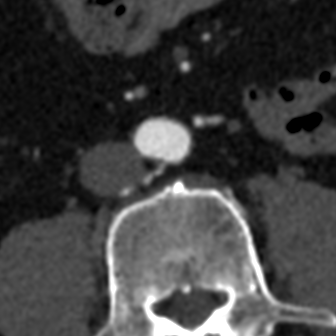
Transverse CT angiography image through the abdomen.
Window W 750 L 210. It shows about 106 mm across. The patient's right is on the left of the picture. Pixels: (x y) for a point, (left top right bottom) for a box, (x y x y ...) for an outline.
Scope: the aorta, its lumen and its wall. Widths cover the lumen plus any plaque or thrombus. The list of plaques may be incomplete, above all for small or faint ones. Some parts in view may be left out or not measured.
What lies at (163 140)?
Lumen of the abdominal aorta.
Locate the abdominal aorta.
(134 119 190 162).
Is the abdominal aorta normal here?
Single lumen, without aneurysm or stenosis.
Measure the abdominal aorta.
Short axis about 14 mm (oblique cut).
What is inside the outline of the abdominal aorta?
Lumen: near 440 HU.